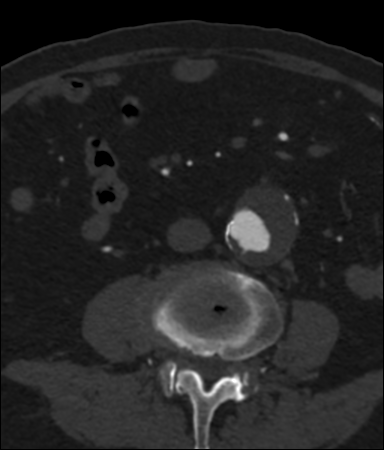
CT angiogram of the abdomen, axial slice.
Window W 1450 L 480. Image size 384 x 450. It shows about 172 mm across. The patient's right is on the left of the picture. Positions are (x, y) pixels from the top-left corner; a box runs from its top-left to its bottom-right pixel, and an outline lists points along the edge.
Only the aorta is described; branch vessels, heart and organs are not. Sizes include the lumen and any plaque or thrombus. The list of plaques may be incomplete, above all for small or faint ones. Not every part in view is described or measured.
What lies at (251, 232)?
Contrast-filled lumen of the abdominal aorta.
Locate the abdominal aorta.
(225, 188)-(297, 263).
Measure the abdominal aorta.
36 x 32 mm.
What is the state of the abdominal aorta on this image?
Aneurysm.
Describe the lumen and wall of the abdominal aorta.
Contrast-filled lumen: outline (244, 208) (254, 212) (270, 234) (269, 248) (266, 251) (243, 251) (232, 237) (233, 225) (237, 222) (233, 214), on the right posterior side, near 700 HU. Non-calcified plaque or thrombus: (273, 210). Calcified plaque: (232, 223), along the right wall.